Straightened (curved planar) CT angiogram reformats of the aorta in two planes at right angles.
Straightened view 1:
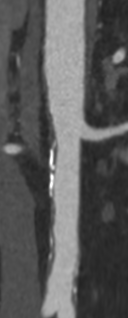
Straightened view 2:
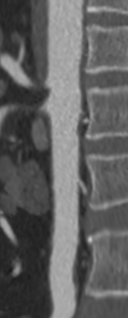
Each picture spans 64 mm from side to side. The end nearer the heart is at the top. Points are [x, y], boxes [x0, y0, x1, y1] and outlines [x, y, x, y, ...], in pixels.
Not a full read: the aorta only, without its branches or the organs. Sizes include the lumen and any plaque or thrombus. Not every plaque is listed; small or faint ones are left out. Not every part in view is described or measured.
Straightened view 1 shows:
Aorta from the diaphragm to the abdominal part [41, 0, 85, 317]: no aneurysm, dissection or stenosis, up to about 20 mm wide on this picture. Non-calcified wall material: [49, 264]; [52, 137]; [75, 299]. Wall calcification: [51, 184].
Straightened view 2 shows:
Aorta from the diaphragm to the abdominal part [47, 0, 83, 317]: single lumen, without aneurysm or stenosis, greatest width here about 18 mm.
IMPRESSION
No aneurysm, dissection or stenosis here. Atherosclerosis, with calcified and non-calcified wall material.